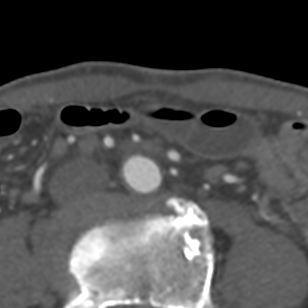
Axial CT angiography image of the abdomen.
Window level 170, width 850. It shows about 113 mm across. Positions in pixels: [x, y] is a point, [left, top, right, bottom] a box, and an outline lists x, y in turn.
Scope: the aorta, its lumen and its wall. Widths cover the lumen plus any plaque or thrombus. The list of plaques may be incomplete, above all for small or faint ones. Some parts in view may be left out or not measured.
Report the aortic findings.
Abdominal aorta: [124, 156, 159, 191]
- finding: single lumen, without aneurysm or stenosis
- size: 15 x 12 mm